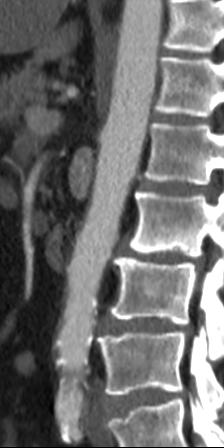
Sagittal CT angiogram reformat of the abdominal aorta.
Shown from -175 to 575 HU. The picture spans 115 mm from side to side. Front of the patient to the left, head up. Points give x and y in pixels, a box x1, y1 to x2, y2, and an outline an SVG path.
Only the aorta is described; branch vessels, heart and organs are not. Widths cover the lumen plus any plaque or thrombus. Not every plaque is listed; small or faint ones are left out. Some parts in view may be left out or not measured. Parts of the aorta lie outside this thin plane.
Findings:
Aorta from the descending thoracic part to the abdominal part outline M125 0H165L164 37L155 59L159 84L151 93L146 145L138 174L128 182L113 257L102 268L98 320L82 368L87 379L78 388L85 393L79 416L56 420L59 375L50 366L49 348L67 286L62 278L69 273L63 256L94 195Z: no aneurysm, dissection or stenosis, up to about 22 mm wide on this picture. Lumen: outline M126 0H161L154 86L116 240L95 295L83 305L94 319L81 326L92 333L81 343L86 356L64 372L65 358L57 341L62 326L69 322L65 318L70 293L67 268L92 206L100 136L116 93L113 80Z, near 300 HU. Non-calcified plaque or thrombus: outline M61 314L64 315L65 322L55 340L54 329Z; outline M67 286L69 293L65 310L62 312L60 299Z; outline M69 248L73 249V257L65 267L63 256Z. Wall calcification: (x=61, y=361); (x=89, y=339); (x=94, y=303).
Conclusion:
No aneurysm, dissection or stenosis here. Atherosclerosis, with calcified plaque and non-calcified plaque or thrombus.